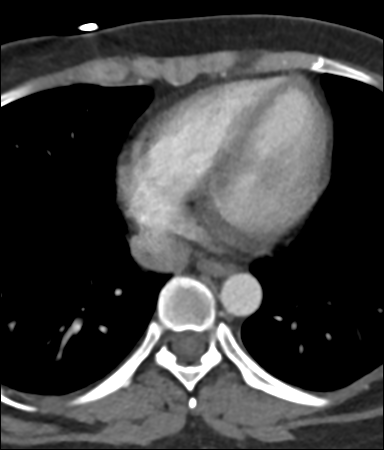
Transverse CT angiogram image through the aorta.
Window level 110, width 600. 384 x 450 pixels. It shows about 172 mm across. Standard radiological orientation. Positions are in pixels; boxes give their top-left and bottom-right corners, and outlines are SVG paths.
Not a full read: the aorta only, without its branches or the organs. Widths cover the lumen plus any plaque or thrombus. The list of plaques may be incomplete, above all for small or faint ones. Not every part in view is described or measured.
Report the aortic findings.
Aorta: outline M232 275H250L258 283L260 300L254 311L248 314H234L225 308L221 301V292L224 283Z
- finding: unremarkable
- size: diameter about 18 mm
- contrast-filled lumen: near 240 HU